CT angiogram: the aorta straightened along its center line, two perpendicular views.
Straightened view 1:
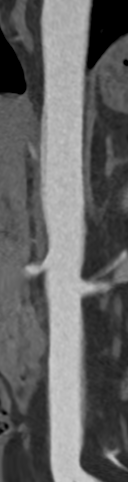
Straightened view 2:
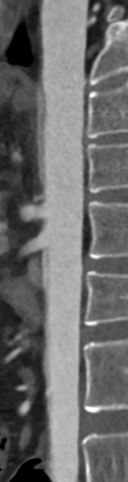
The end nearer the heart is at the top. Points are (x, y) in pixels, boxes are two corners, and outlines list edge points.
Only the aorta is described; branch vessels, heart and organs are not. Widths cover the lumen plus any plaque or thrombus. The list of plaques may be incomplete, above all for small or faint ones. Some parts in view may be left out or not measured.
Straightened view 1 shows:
[{"segment": "aorta from the descending thoracic part to the abdominal part", "location": "(43, 0)-(88, 481)", "finding": "no aneurysm, dissection or stenosis"}]
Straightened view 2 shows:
[{"segment": "aorta from the descending thoracic part to the abdominal part", "location": "(38, 0)-(86, 481)", "finding": "no aneurysm, dissection or stenosis"}]
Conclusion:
No aneurysm, dissection or stenosis here.